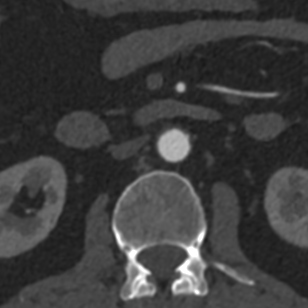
CT angiography of the abdomen, axial slice.
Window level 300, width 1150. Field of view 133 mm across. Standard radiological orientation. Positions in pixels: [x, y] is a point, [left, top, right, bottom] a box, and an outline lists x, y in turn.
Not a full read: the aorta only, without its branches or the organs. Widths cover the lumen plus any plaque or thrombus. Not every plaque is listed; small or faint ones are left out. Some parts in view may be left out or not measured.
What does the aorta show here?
Abdominal aorta: [159, 130, 187, 160]
- finding: no aneurysm, dissection or stenosis
- size: 13 x 13 mm
- contrast-filled lumen: about 520 HU